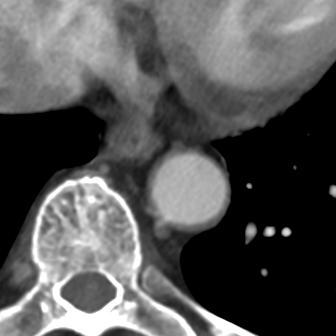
Transverse CT angiogram image through the chest.
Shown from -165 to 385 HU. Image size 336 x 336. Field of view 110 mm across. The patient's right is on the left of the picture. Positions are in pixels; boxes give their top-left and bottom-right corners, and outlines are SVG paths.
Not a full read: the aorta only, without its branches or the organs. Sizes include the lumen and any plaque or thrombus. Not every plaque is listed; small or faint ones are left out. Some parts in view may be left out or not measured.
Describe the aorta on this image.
[{"segment": "descending aorta", "location": "x1=149 y1=148 x2=230 y2=229", "finding": "not aneurysmal, dissected or narrowed", "size": "diameter about 26 mm", "patent lumen": "outline M182 156H194L200 164L216 170L224 186L217 213L203 223L190 225L164 219L153 194L171 161Z, about 220 HU", "non-calcified wall material": "outline M182 148L199 150L202 155L207 154L211 162L204 165L202 158L194 155L174 157L154 186H150L155 164L165 154Z, on the right anterior side, about 100 HU"}]